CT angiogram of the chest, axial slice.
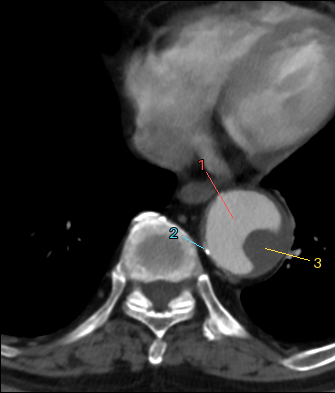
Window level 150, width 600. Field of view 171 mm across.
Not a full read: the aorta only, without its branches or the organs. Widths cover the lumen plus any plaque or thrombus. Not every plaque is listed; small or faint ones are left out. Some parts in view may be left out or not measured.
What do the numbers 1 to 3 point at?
1. Contrast-filled lumen of the descending thoracic aorta.
2. Calcified plaque in the descending thoracic aorta.
3. Non-calcified wall material in the descending thoracic aorta.
Aneurysm of the descending thoracic aorta. Calcified plaque and non-calcified plaque or thrombus.